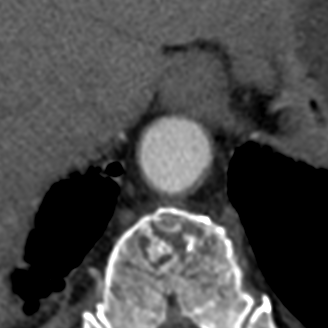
Axial CT angiogram image of the aorta.
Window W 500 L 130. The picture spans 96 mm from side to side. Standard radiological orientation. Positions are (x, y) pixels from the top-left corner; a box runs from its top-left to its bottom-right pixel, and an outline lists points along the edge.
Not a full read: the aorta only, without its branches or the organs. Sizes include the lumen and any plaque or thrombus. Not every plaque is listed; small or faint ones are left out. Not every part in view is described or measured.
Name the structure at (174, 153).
Patent lumen of the aorta.
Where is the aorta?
(140, 119)-(210, 194).
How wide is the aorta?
About 22 mm across.
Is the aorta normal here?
No aneurysm, dissection or stenosis.
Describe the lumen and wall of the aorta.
Patent lumen: about 220 HU.